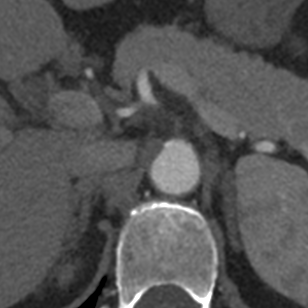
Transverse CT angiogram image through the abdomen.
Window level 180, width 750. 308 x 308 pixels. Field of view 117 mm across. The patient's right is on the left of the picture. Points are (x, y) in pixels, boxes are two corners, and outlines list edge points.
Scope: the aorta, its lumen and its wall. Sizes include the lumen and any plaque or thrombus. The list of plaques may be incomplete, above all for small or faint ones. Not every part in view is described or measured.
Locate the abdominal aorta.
Outline (166, 150) (189, 150) (193, 154) (196, 178) (187, 189) (166, 191) (153, 178) (155, 160).
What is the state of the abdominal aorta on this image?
Single lumen, without aneurysm or stenosis.
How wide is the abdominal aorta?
About 17 mm across.
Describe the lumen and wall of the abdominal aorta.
Patent lumen: about 280 HU.